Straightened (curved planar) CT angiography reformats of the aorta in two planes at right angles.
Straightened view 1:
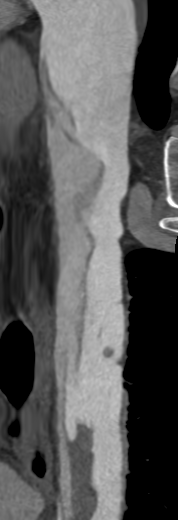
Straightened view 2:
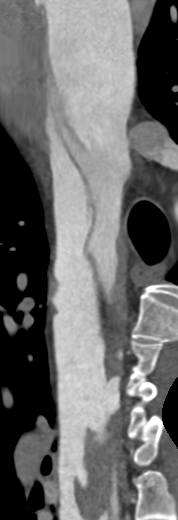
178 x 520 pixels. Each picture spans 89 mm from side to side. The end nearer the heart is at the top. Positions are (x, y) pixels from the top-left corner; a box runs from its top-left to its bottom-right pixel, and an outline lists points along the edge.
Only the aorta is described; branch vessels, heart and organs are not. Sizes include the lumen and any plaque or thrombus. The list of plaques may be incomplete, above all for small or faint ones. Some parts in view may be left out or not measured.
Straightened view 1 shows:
Aorta from the ascending part to the descending thoracic part outline (126, 56) (133, 56) (125, 137) (128, 174) (118, 207) (124, 316) (118, 423) (123, 455) (120, 519) (58, 519) (62, 494) (61, 474) (56, 470) (60, 463) (55, 401) (57, 327) (52, 311) (57, 307) (61, 263) (47, 133) (52, 110) (52, 91) (46, 88) (48, 69): dissection, greatest width here about 39 mm. True lumen: outline (51, 98) (69, 110) (63, 124) (72, 130) (61, 129) (67, 141) (88, 148) (100, 164) (84, 192) (74, 195) (75, 221) (83, 208) (90, 212) (82, 274) (88, 282) (81, 287) (87, 290) (78, 349) (61, 405) (55, 366) (60, 223) (47, 133) (58, 111), about 230 HU. False lumen: (97, 93), about 300 HU. Non-calcified wall material: outline (78, 424) (85, 425) (91, 430) (92, 466) (89, 483) (96, 491) (96, 507) (89, 519) (68, 519) (73, 515) (70, 500) (72, 477) (65, 440) (72, 442) (76, 438), about 60 HU.
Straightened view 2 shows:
Aorta from the ascending part to the descending thoracic part outline (50, 58) (133, 62) (133, 94) (124, 129) (130, 168) (121, 186) (117, 232) (125, 244) (127, 262) (123, 278) (127, 321) (118, 366) (122, 407) (118, 465) (122, 475) (116, 494) (120, 519) (59, 517) (60, 423) (52, 324) (57, 312) (53, 304) (57, 228) (46, 128): dissection, greatest width here about 40 mm. True lumen: (105, 178). False lumen: (82, 384); (99, 94). Non-calcified wall material: (100, 466); (112, 314).
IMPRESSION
Dissection of the ascending aorta, aortic arch and descending aorta. Stanford type A dissection, since it involves the ascending aorta.